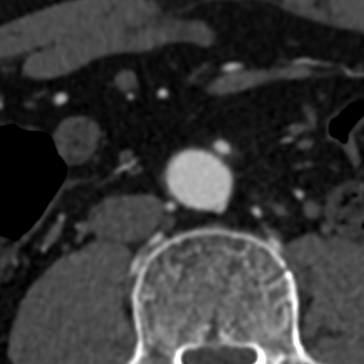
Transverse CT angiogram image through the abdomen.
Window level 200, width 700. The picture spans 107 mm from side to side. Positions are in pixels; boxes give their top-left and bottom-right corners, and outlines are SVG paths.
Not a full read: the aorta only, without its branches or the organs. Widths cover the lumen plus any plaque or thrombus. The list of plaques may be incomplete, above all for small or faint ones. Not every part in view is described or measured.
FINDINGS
Abdominal aorta outline M184 151L209 153L228 170V195L219 207H193L170 191L168 170Z: not aneurysmal, dissected or narrowed, 20 x 16 mm. Patent lumen: near 340 HU.
IMPRESSION
No aneurysm, dissection or stenosis here.